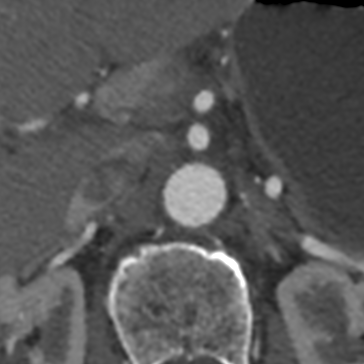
Transverse CT angiogram image through the abdomen.
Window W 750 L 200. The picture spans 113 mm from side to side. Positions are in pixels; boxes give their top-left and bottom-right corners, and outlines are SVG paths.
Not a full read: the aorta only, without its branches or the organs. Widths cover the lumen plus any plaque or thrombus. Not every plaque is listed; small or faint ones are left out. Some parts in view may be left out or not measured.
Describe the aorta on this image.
Abdominal aorta x1=167 y1=167 x2=222 y2=224: no aneurysm, dissection or stenosis, 19 x 17 mm.